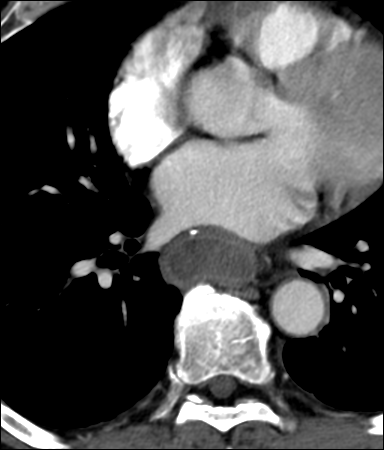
CT angiogram of the chest, axial slice.
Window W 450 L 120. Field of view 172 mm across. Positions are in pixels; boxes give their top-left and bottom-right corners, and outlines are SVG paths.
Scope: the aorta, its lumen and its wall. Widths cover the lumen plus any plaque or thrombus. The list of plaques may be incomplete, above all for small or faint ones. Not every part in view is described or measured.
FINDINGS
Descending aorta outline M292 281L309 282L323 300V315L307 333L288 332L273 315V300L276 293Z: not aneurysmal, dissected or narrowed, 24 x 23 mm. Patent lumen: about 210 HU.
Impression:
No aneurysm, dissection or stenosis here.